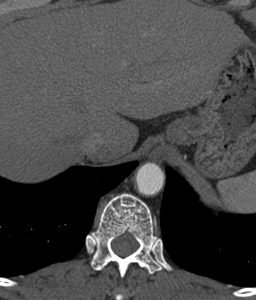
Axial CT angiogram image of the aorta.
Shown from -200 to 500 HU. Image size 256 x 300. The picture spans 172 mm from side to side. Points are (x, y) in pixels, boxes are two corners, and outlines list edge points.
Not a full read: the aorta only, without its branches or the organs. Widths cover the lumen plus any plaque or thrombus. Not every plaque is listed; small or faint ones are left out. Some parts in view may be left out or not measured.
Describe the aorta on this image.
[{"segment": "aorta", "location": "(137, 164)-(162, 193)", "finding": "single lumen, without aneurysm or stenosis", "size": "20 x 17 mm"}]